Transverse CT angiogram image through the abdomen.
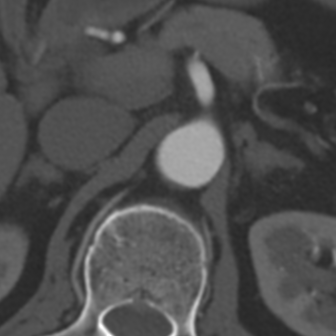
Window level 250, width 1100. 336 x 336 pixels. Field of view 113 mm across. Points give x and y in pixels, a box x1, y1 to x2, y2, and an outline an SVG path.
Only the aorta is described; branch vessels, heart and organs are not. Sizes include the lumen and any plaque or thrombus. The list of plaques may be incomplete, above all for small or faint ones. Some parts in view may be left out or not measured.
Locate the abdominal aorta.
x1=158 y1=122 x2=223 y2=185.
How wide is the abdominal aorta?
About 22 mm across.
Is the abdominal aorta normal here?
Not aneurysmal, dissected or narrowed.
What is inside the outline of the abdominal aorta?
Lumen: about 410 HU.